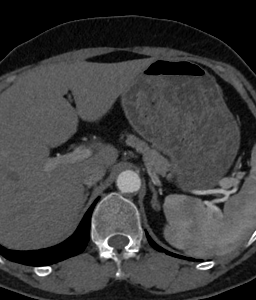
Axial CT angiogram image of the aorta.
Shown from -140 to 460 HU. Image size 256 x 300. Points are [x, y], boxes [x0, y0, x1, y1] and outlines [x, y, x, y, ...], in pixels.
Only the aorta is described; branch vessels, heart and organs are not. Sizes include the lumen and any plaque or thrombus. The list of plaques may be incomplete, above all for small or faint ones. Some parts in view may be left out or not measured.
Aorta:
Aorta [117, 170, 140, 192]: no aneurysm, dissection or stenosis. Contrast-filled lumen: near 260 HU.
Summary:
No aneurysm, dissection or stenosis here.